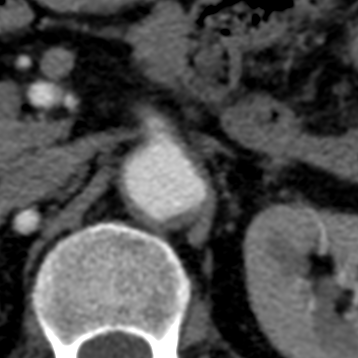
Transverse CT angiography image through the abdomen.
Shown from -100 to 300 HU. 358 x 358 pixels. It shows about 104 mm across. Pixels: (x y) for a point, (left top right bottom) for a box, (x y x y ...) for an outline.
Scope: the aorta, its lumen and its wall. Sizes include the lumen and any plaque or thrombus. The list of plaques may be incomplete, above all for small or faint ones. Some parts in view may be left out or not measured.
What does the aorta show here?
Abdominal aorta outline (155 136 167 136 204 182 204 199 197 206 167 218 149 216 129 196 125 185 127 162): not aneurysmal, dissected or narrowed, measuring 24 by 20 mm. Contrast-filled lumen: near 200 HU.